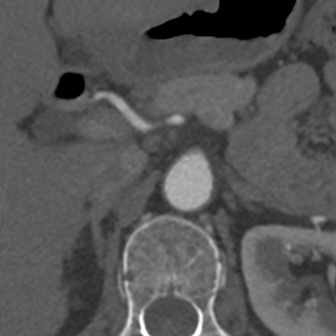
Axial CT angiography image of the abdomen.
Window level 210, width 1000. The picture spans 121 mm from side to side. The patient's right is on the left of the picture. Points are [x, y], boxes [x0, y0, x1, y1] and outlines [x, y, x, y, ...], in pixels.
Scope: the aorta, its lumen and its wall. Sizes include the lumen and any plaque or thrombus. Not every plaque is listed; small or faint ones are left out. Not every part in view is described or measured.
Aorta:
Abdominal aorta [167, 163, 211, 207]: not aneurysmal, dissected or narrowed, measuring 16 by 16 mm.
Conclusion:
No aneurysm, dissection or stenosis here.